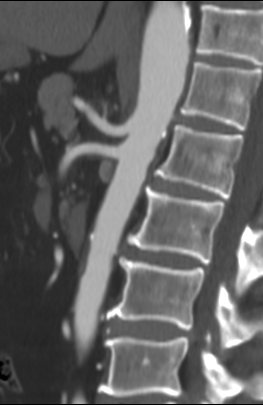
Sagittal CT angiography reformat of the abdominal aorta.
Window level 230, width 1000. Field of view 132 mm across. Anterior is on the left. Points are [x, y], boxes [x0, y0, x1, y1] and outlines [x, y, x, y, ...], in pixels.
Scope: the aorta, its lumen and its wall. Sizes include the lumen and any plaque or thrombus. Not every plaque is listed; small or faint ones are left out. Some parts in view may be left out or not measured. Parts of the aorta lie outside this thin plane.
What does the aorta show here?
Aorta from the descending thoracic part to the abdominal part outline [156, 1, 185, 1, 189, 6, 192, 24, 184, 84, 166, 136, 156, 145, 111, 257, 92, 337, 81, 345, 75, 305, 87, 266, 89, 235, 117, 168, 118, 146, 127, 137, 126, 123, 137, 106, 143, 38]: no aneurysm, dissection or stenosis, greatest width here about 24 mm. Calcified plaque: [163, 134]; [187, 24].